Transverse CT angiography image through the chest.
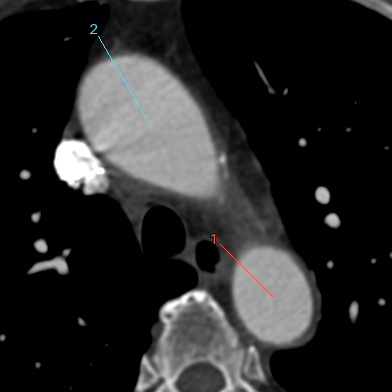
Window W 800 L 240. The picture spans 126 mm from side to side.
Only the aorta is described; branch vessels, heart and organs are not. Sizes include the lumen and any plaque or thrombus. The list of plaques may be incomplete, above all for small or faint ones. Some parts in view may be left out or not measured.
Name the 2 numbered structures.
1. Patent lumen of the descending thoracic aorta.
2. Patent lumen of the ascending aorta.
No dissection or stenosis here.